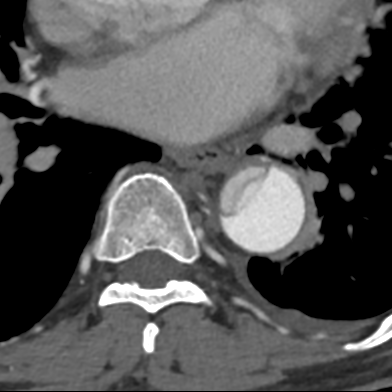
Axial CT angiogram image of the chest.
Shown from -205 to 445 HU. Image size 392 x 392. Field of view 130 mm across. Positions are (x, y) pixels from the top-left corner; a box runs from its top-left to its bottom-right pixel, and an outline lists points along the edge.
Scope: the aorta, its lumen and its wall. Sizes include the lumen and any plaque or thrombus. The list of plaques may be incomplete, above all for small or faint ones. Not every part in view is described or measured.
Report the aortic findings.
[{"segment": "descending aorta", "location": "(222, 162)-(318, 254)", "finding": "dissection", "size": "33 x 29 mm", "true lumen": "(228, 222), on the right side; outline (246, 168) (263, 168) (263, 177) (248, 179) (235, 200) (235, 210) (224, 211) (222, 192) (226, 184), along the right anterior wall", "false lumen": "outline (271, 166) (288, 172) (296, 180) (304, 198) (304, 217) (296, 233) (282, 245) (274, 249) (250, 249) (230, 236) (238, 219) (236, 200) (248, 184) (261, 180), about 340 HU", "non-calcified plaque or thrombus": "(306, 230), on the left posterior side, about 100 HU"}]